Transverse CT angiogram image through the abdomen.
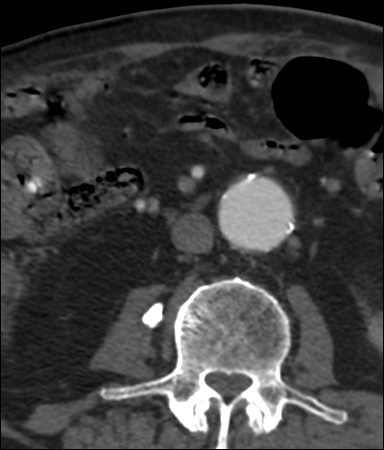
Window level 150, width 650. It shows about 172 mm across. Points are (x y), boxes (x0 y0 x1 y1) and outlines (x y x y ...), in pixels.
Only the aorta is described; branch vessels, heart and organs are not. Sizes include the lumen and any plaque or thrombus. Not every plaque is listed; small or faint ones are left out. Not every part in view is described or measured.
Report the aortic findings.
Abdominal aorta outline (243 173 257 174 274 182 285 193 291 205 293 224 290 231 269 249 237 246 221 230 219 210 222 195 240 180): aneurysmal dilatation, diameter about 33 mm. Calcified plaque: (249 177), along the anterior wall.